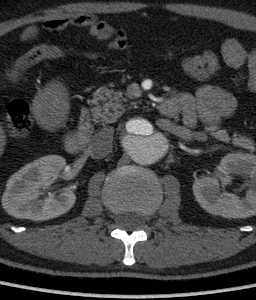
Transverse CT angiogram image through the abdomen.
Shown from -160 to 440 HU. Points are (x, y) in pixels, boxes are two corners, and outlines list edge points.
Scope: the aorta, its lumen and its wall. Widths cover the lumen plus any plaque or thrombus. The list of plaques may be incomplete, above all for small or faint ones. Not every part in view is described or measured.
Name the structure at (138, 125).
True lumen of the abdominal aorta.
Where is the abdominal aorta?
(120, 118)-(167, 164).
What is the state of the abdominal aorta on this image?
Dissected, with a true and a false lumen.
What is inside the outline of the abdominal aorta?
True lumen: outline (138, 118) (146, 120) (152, 126) (154, 133) (151, 137) (148, 135) (128, 134) (126, 123) (132, 119), along the anterior wall. False lumen: (146, 151), along the posterior wall, near 190 HU.